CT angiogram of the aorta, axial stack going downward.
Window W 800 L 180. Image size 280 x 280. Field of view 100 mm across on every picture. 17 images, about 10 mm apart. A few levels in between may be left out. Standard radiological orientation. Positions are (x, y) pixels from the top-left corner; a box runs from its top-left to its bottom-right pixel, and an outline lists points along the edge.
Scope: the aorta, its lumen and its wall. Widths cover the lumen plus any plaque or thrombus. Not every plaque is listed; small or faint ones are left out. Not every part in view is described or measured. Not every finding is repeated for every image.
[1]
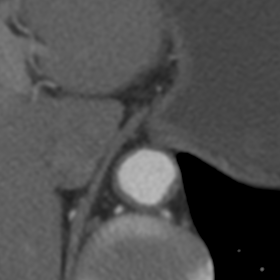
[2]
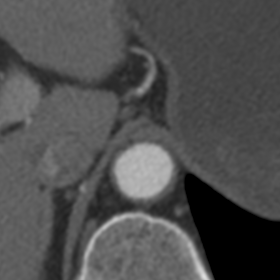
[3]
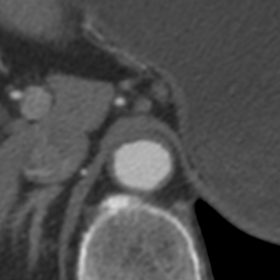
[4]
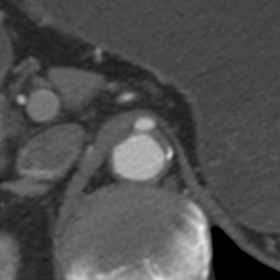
Image 3. Aorta (115, 141)-(170, 189): not aneurysmal, dissected or narrowed, measuring 20 by 18 mm.
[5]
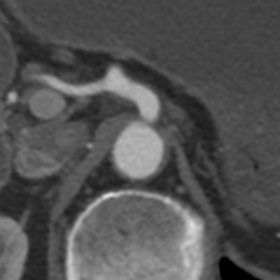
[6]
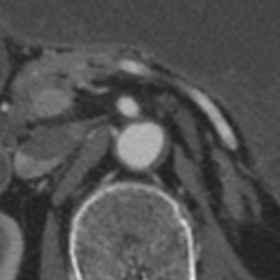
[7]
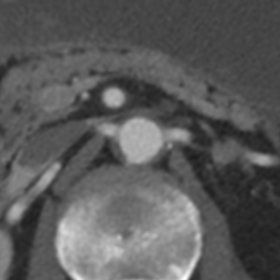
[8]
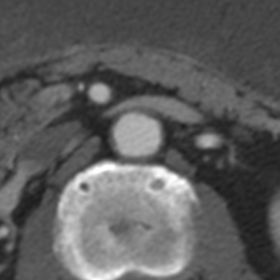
Image 7. Abdominal aorta (111, 118)-(174, 164): single lumen, without aneurysm or stenosis, about 16 mm wide, cut at a slant. Non-calcified plaque or thrombus: (118, 150), on the right posterior side.
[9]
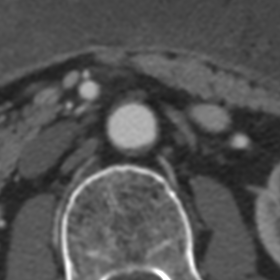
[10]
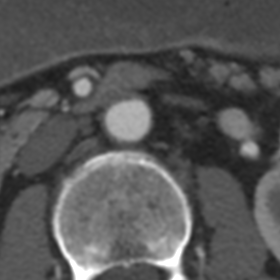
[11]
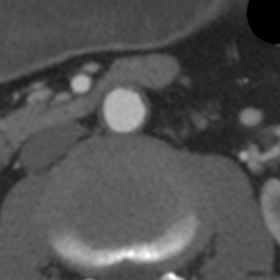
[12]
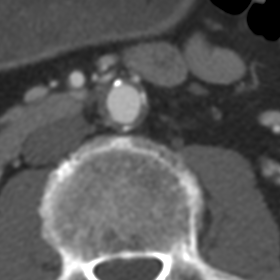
Image 12. Abdominal aorta (102, 81)-(146, 131): not aneurysmal, dissected or narrowed, diameter about 17 mm. Patent lumen: (124, 104). Calcified plaque: (117, 83), along the anterior wall.
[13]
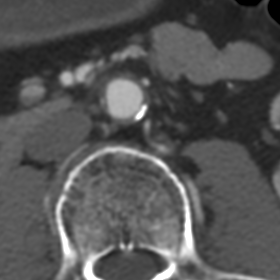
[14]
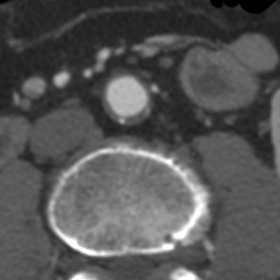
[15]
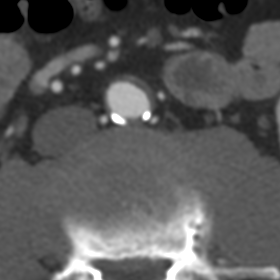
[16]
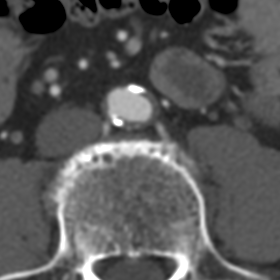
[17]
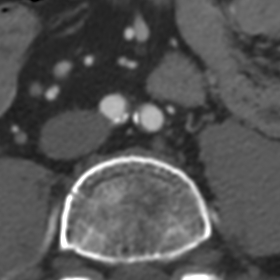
Image 13. Abdominal aorta (107, 79)-(146, 119): single lumen, without aneurysm or stenosis, about 13 mm wide, cut at a slant. Calcified plaque: (139, 115), along the left posterior wall.
Impression:
No aneurysm, dissection or stenosis on these images. Atherosclerosis, with calcified and non-calcified wall material.